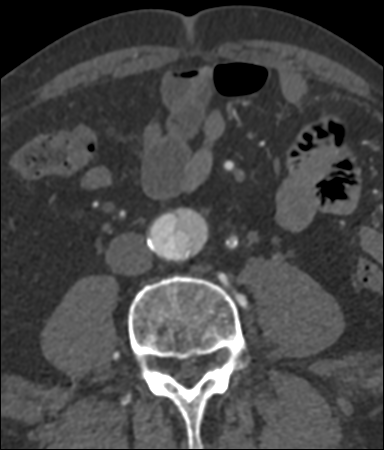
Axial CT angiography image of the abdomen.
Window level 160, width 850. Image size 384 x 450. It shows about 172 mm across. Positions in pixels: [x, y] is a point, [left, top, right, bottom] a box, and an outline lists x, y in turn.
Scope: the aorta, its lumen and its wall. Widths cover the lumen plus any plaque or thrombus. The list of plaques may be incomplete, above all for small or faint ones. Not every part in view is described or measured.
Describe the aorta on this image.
Abdominal aorta: [144, 210, 206, 258]
- finding: dissection
- size: 28 x 21 mm
- true lumen: outline [168, 213, 176, 218, 182, 216, 182, 227, 189, 235, 189, 242, 180, 248, 177, 258, 171, 258, 153, 248, 150, 239, 153, 224], on the right side
- false lumen: outline [183, 210, 195, 213, 206, 227, 204, 241, 197, 251, 191, 247, 189, 231, 183, 227], along the left wall, about 220 HU
- calcified plaque: [149, 242], along the right wall